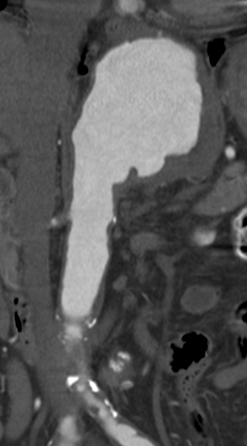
Coronal CT angiogram reformat of the abdominal aorta.
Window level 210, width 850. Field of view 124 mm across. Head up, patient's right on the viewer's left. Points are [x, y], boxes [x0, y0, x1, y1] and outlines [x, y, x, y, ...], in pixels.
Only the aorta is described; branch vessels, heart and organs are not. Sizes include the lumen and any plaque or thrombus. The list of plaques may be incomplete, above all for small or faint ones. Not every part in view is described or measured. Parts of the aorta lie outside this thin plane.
Aorta:
Aorta from the diaphragm to the abdominal part [67, 30, 220, 209]: aneurysmal dilatation, greatest width here about 63 mm. Patent lumen: outline [160, 38, 170, 40, 193, 56, 194, 78, 200, 88, 194, 143, 187, 151, 167, 153, 161, 167, 149, 175, 139, 175, 137, 168, 131, 166, 124, 180, 110, 186, 111, 209, 72, 209, 76, 159, 72, 135, 94, 88, 97, 65, 111, 50, 126, 42], near 370 HU. Non-calcified wall material: [71, 180]; outline [142, 30, 161, 32, 169, 38, 137, 39, 131, 43, 127, 41, 128, 38, 139, 34]; outline [195, 57, 216, 87, 218, 108, 212, 118, 220, 142, 212, 162, 188, 178, 173, 176, 157, 185, 118, 187, 114, 201, 111, 186, 124, 181, 131, 167, 139, 176, 149, 176, 162, 167, 167, 154, 187, 152, 196, 142, 201, 88, 195, 78].
Abdominal aorta outline [71, 210, 112, 210, 113, 217, 117, 218, 105, 228, 108, 256, 96, 294, 87, 314, 78, 318, 90, 318, 94, 325, 81, 329, 79, 337, 66, 337, 69, 334, 67, 325, 82, 325, 78, 319, 67, 315, 62, 305, 68, 238, 73, 225]: no aneurysm, dissection or stenosis, greatest width here about 20 mm.
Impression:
Aneurysm of the aorta. Non-calcified plaque or thrombus.